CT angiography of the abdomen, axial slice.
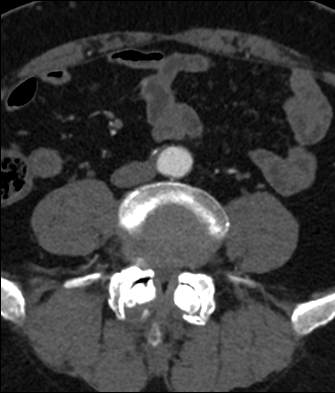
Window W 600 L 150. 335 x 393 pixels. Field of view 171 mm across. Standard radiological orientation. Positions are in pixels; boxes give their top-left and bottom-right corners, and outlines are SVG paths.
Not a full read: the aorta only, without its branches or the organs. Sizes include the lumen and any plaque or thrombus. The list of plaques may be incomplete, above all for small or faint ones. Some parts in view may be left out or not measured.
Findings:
Abdominal aorta x1=151 y1=144 x2=190 y2=176: no aneurysm, dissection or stenosis, short axis about 16 mm (oblique cut). Patent lumen: (x=175, y=161). Non-calcified wall material: (x=154, y=159), on the right side; (x=161, y=148), on the right anterior side.
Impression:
No aneurysm, dissection or stenosis here. Atherosclerosis, with non-calcified plaque or thrombus.